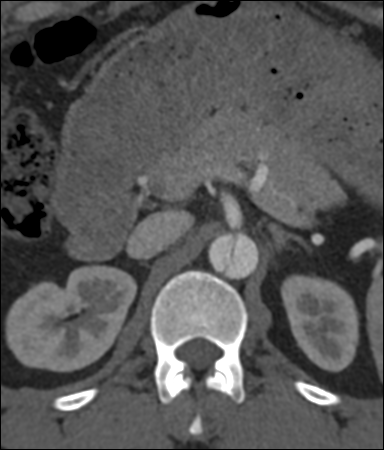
Axial CT angiogram image of the abdomen.
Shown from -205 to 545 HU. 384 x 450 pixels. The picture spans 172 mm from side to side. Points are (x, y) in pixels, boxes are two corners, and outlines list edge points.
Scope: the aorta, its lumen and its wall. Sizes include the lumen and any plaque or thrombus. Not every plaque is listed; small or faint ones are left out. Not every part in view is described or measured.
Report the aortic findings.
Abdominal aorta (210, 236)-(257, 276): dissection, 22 x 18 mm. True lumen: outline (223, 236) (231, 236) (230, 257) (224, 258) (224, 269) (217, 270) (210, 258) (210, 251) (212, 244), along the right wall, near 270 HU. False lumen: outline (239, 236) (245, 236) (254, 243) (257, 261) (246, 275) (229, 276) (225, 258) (231, 258) (235, 254) (235, 241), along the left wall, about 280 HU.